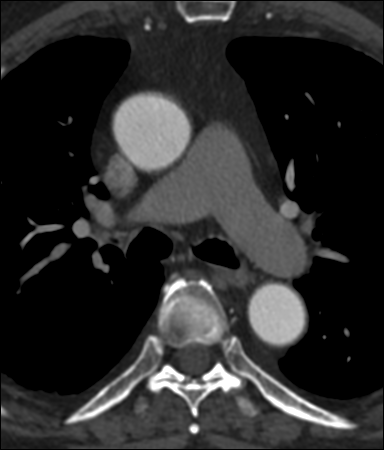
CT angiogram of the chest, axial slice.
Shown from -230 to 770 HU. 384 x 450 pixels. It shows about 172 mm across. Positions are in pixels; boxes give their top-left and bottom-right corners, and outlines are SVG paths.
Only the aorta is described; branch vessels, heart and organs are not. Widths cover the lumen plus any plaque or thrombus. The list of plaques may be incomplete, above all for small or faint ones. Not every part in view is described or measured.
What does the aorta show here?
Ascending aorta: outline M136 98H157L167 101L182 113L186 121L188 134L182 149L165 164L141 165L135 162L123 149L117 137V114L124 104Z
- finding: single lumen, without aneurysm or stenosis
- size: measuring 33 by 30 mm
Descending aorta: outline M270 285L289 290L297 298L302 309V326L288 341L273 342L265 339L254 328L251 320L252 300L263 288Z
- finding: single lumen, without aneurysm or stenosis
- size: diameter about 25 mm